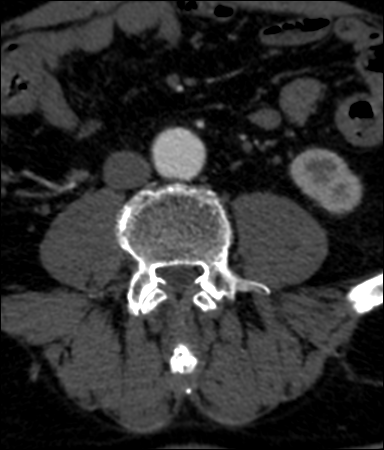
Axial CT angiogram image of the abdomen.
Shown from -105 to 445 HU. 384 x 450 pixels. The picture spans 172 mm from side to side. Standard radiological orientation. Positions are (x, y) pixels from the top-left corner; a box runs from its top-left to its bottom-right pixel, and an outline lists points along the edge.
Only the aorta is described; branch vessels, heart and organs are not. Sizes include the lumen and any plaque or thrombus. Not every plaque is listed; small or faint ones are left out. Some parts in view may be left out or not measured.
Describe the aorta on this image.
Abdominal aorta: outline (175, 128) (190, 131) (203, 146) (203, 162) (198, 172) (189, 179) (164, 176) (156, 168) (153, 158) (153, 146) (158, 136) (168, 129)
- finding: no aneurysm, dissection or stenosis
- size: diameter about 23 mm